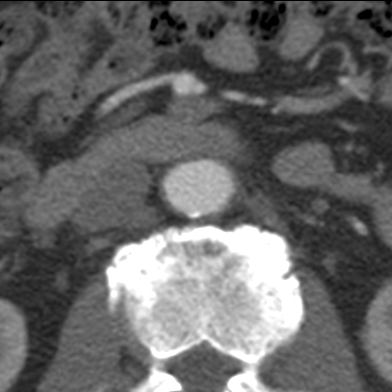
Axial CT angiogram image of the abdomen.
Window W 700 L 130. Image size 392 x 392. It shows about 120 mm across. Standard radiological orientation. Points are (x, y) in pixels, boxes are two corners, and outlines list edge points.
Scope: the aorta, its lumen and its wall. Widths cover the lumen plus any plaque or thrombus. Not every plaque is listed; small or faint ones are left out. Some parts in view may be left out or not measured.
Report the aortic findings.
Abdominal aorta (164, 160)-(233, 214): not aneurysmal, dissected or narrowed, short axis about 17 mm (oblique cut). Patent lumen: near 270 HU.